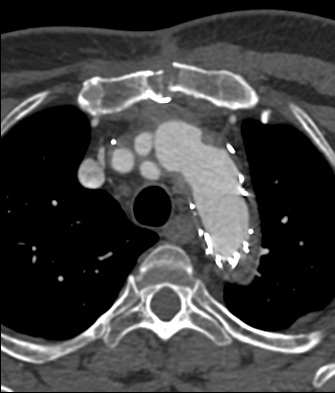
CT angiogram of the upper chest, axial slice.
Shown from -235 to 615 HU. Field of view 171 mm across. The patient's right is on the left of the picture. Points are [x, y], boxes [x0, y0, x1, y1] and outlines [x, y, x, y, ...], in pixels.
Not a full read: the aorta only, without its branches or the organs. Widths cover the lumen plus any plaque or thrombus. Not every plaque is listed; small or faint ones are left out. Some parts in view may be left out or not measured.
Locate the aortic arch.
Outline [167, 121, 181, 121, 220, 132, 244, 170, 248, 178, 247, 189, 260, 223, 257, 270, 247, 281, 229, 282, 214, 272, 211, 254, 202, 243, 202, 232, 194, 223, 183, 198, 181, 178, 160, 169, 156, 151, 151, 145, 151, 134].
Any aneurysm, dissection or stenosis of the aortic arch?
No aneurysm, dissection or stenosis.
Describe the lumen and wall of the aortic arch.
Patent lumen: [212, 184], near 340 HU. Non-calcified wall material: [187, 193]; [218, 139]; [246, 272]. A stent is in place; its struts show as bright spots around the lumen.
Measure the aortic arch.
Seen along its length, about 33 mm in width.